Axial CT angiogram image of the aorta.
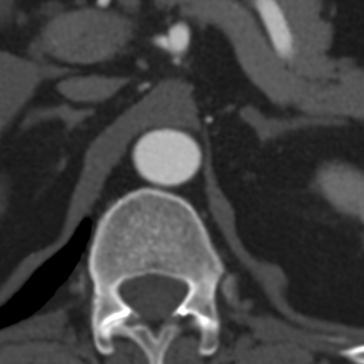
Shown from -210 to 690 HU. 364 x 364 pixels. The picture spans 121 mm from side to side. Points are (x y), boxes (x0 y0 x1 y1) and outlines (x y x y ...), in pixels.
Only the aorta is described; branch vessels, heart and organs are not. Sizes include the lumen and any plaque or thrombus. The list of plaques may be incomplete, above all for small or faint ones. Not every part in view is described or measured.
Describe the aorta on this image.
Aorta: (136 130 198 184)
- finding: no aneurysm, dissection or stenosis
- size: 21 x 18 mm